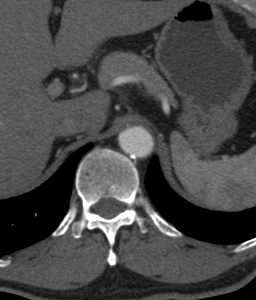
Transverse CT angiography image through the aorta.
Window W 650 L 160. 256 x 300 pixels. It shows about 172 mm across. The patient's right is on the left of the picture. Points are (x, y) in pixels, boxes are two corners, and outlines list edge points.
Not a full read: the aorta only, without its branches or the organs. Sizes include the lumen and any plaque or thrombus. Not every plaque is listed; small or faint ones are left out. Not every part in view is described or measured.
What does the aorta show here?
Aorta: (119, 127)-(152, 158)
- finding: not aneurysmal, dissected or narrowed
- size: diameter about 22 mm
- patent lumen: about 260 HU
- calcified plaque: (133, 156), on the posterior side